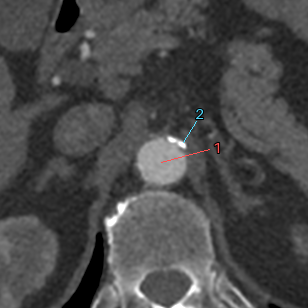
Transverse CT angiogram image through the aorta.
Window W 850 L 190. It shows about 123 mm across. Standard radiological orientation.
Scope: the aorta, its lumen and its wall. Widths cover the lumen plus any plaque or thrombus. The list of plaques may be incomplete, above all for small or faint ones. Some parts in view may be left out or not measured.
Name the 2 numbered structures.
1. Lumen of the aorta.
2. Wall calcification in the aorta.
No aneurysm, dissection or stenosis here. Atherosclerosis, with aortic wall calcification.